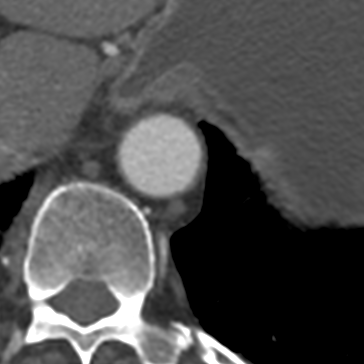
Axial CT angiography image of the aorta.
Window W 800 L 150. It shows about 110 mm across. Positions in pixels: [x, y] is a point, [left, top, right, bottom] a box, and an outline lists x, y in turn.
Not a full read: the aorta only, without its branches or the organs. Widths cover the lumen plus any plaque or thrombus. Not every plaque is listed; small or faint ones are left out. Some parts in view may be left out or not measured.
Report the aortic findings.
Aorta [120, 115, 201, 196]: not aneurysmal, dissected or narrowed, measuring 25 by 25 mm. Lumen: about 300 HU.